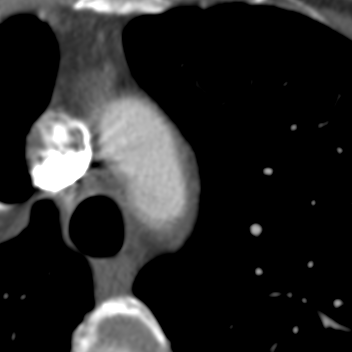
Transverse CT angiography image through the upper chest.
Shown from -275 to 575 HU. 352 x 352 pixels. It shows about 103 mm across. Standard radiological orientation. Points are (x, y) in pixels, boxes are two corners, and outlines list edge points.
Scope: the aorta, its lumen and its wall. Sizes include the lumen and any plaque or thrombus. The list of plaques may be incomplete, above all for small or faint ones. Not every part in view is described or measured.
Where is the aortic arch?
(102, 101)-(183, 220).
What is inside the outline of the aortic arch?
Lumen: near 330 HU.
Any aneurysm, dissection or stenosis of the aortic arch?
Single lumen, without aneurysm or stenosis.
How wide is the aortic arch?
Cut lengthwise, about 18 mm wide.